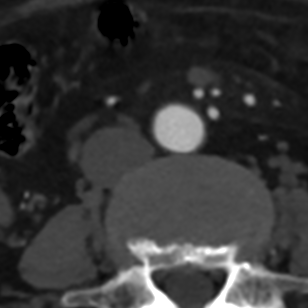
Axial CT angiogram image of the abdomen.
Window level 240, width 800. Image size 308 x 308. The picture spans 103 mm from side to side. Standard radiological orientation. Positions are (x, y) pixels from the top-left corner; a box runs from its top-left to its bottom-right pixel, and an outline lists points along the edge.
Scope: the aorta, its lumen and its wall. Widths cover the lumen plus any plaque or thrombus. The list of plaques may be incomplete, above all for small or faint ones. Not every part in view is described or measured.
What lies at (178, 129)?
Lumen of the abdominal aorta.
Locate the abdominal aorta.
(157, 109)-(200, 150).
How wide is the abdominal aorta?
Diameter about 15 mm.
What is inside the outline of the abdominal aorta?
Lumen: near 390 HU.
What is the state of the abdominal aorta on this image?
No aneurysm, dissection or stenosis.